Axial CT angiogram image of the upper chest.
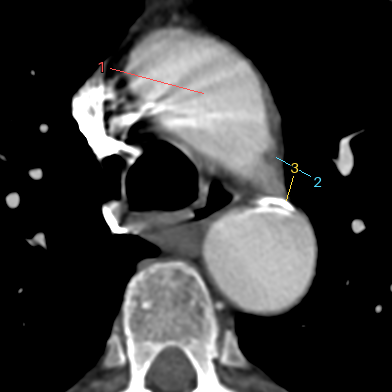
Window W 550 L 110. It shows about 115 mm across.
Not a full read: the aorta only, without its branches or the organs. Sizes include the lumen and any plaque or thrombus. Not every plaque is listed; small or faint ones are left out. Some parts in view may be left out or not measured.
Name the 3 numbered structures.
1. Contrast-filled lumen of the aortic arch.
2. Non-calcified wall material in the aortic arch.
3. Wall calcification in the aortic arch.
No aneurysm, dissection or stenosis here. Atherosclerosis, with calcified and non-calcified wall material.